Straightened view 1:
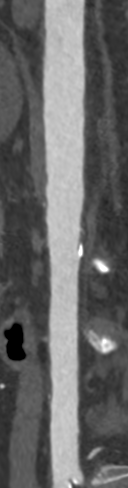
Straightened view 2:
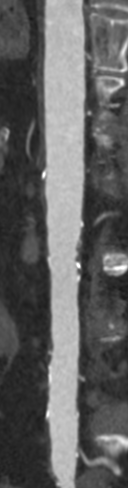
CT angiogram: the aorta straightened along its center line, two perpendicular views.
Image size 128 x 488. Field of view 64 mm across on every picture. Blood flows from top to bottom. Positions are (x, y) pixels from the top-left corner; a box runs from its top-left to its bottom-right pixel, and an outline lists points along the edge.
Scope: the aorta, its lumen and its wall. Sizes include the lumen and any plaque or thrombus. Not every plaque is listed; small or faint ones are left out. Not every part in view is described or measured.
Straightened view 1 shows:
Aorta from the descending thoracic part to the abdominal part outline (45, 0) (84, 2) (84, 191) (79, 240) (83, 252) (76, 286) (77, 461) (83, 481) (78, 487) (52, 487) (51, 405) (47, 404) (51, 397) (46, 392) (51, 385) (50, 217) (43, 194) (47, 183): single lumen, without aneurysm or stenosis, up to about 20 mm wide on this picture. Non-calcified plaque or thrombus: (49, 390). Calcified plaque: (69, 487); (80, 252).
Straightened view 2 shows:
Aorta from the descending thoracic part to the abdominal part outline (45, 0) (82, 0) (86, 54) (80, 215) (84, 230) (79, 236) (83, 245) (76, 295) (79, 457) (74, 487) (56, 487) (52, 478) (46, 420) (49, 373) (44, 358) (53, 342) (42, 181) (46, 167): not aneurysmal, dissected or narrowed, up to about 20 mm wide on this picture. Calcified plaque: (48, 414); (50, 377); (78, 265).
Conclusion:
No aneurysm, dissection or stenosis here. Atherosclerosis, with calcified plaque and non-calcified plaque or thrombus.